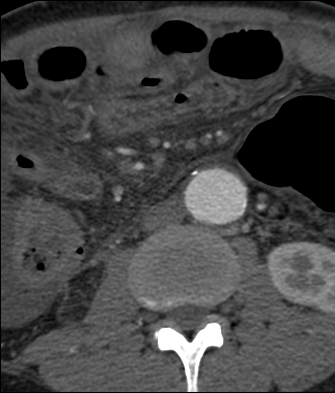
CT angiography of the abdomen, axial slice.
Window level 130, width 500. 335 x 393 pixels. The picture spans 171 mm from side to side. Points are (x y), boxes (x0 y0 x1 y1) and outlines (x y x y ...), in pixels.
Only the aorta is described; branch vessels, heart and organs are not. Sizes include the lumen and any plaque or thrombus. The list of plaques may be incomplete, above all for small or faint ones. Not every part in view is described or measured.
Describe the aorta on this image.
Abdominal aorta (185 161 247 224): aneurysmal dilatation, measuring 34 by 32 mm. Lumen: about 200 HU. Non-calcified plaque or thrombus: outline (208 161 226 162 233 166 243 178 240 179 235 173 218 167 200 171 195 169), on the anterior side. Wall calcification: (195 172), along the right anterior wall.